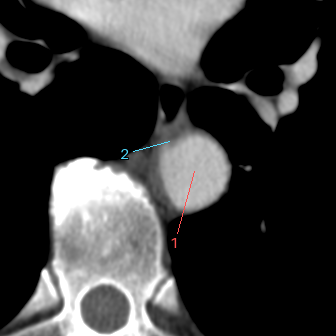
Transverse CT angiography image through the chest.
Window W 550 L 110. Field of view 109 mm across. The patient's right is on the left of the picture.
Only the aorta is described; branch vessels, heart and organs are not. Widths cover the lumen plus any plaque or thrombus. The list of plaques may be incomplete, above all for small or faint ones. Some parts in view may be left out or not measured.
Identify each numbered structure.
1. Lumen of the descending thoracic aorta.
2. Non-calcified plaque or thrombus in the descending thoracic aorta.
No aneurysm, dissection or stenosis here. Atherosclerosis, with non-calcified plaque or thrombus.